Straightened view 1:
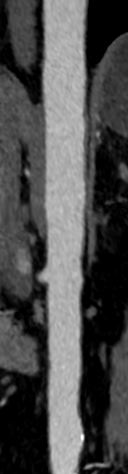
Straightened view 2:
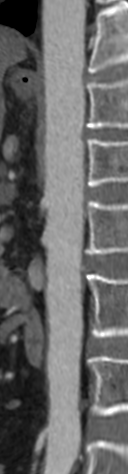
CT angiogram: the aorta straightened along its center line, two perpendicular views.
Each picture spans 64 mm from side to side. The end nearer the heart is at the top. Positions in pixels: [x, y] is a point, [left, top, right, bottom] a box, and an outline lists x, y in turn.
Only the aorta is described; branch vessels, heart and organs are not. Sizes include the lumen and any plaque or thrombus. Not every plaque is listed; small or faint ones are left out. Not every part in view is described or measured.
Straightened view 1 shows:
Aorta from the descending thoracic part to the abdominal part: [44, 0, 84, 473]
- finding: single lumen, without aneurysm or stenosis
- size: up to about 20 mm wide on this picture
- non-calcified wall material: [48, 331], near 70 HU
- calcified plaque: [82, 437]
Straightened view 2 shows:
Aorta from the descending thoracic part to the abdominal part: [44, 0, 84, 473]
- finding: single lumen, without aneurysm or stenosis
- size: greatest width here about 19 mm
- non-calcified wall material: [47, 318]
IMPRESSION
No aneurysm, dissection or stenosis here. Atherosclerosis, with calcified plaque and non-calcified plaque or thrombus.